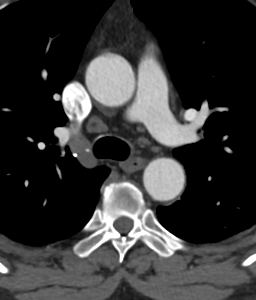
Axial CT angiography image of the chest.
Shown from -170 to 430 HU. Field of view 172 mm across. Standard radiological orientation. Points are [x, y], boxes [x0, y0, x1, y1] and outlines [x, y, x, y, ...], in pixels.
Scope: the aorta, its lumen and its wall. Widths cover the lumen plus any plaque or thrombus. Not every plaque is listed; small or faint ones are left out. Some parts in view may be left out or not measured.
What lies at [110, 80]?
Contrast-filled lumen of the ascending aorta.
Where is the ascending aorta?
[86, 55, 134, 105].
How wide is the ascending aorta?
Diameter about 33 mm.
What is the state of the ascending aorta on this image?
Single lumen, without aneurysm or stenosis.
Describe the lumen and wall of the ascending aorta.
Contrast-filled lumen: near 280 HU.
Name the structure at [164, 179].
Contrast-filled lumen of the descending thoracic aorta.
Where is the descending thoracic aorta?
[144, 159, 183, 199].
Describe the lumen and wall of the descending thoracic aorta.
Contrast-filled lumen: about 280 HU.
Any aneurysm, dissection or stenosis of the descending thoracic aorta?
Unremarkable.
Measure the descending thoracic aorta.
Diameter about 27 mm.